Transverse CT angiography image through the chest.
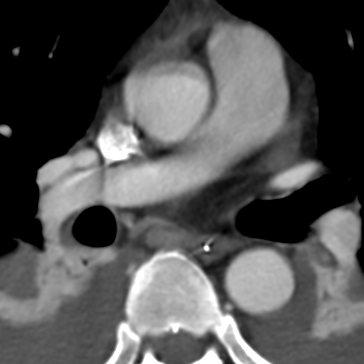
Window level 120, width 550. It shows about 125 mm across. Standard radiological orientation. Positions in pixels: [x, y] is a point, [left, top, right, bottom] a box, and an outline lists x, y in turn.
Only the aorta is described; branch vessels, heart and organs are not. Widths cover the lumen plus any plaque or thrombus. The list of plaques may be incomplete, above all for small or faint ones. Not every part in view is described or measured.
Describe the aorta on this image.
Ascending aorta: [126, 65, 207, 140]
- finding: normal
- size: 29 x 25 mm
Descending thoracic aorta: [227, 250, 292, 311]
- finding: normal
- size: 23 x 21 mm